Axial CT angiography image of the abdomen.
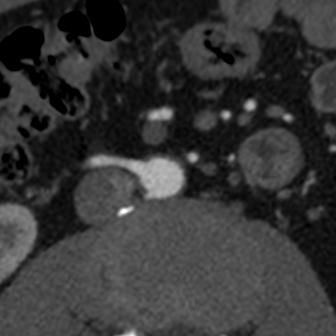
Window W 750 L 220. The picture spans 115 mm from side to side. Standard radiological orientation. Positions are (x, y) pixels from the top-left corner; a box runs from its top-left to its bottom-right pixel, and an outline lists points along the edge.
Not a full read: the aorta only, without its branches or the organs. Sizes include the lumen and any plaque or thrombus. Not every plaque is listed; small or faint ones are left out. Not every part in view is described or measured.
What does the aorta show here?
Abdominal aorta (140, 160)-(180, 196): not aneurysmal, dissected or narrowed, 14 x 13 mm.